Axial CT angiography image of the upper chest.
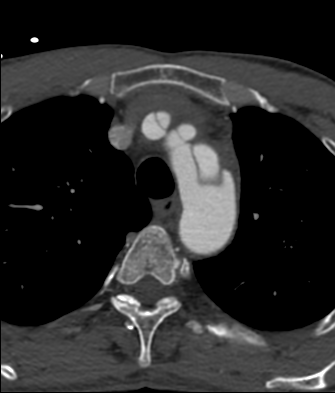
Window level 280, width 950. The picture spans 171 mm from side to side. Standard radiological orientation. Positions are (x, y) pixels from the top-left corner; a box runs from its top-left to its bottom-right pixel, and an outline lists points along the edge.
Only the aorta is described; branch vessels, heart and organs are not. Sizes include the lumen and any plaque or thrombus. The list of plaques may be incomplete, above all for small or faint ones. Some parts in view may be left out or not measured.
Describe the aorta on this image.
Aortic arch (157, 128)-(240, 253): dissection, cut lengthwise, about 32 mm wide. True lumen: outline (195, 144) (207, 145) (215, 152) (218, 159) (218, 176) (209, 183) (199, 181) (194, 175) (194, 168) (197, 168) (198, 164) (191, 147), about 490 HU. False lumen: (207, 217), about 470 HU. Non-calcified plaque or thrombus: (161, 143); (226, 159).